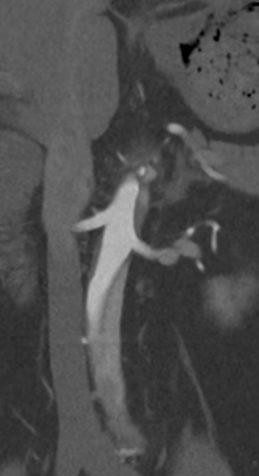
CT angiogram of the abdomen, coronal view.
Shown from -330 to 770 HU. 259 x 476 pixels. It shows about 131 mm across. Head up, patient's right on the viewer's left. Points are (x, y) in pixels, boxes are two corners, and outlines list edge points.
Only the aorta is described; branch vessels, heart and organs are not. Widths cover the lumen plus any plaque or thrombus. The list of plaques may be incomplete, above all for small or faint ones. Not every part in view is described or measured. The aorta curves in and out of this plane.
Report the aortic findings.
Abdominal aorta outline (128, 178) (145, 190) (148, 205) (139, 245) (123, 266) (117, 369) (125, 396) (114, 398) (94, 385) (105, 383) (97, 382) (90, 364) (94, 354) (83, 314) (96, 265) (92, 252) (105, 228) (102, 213): dissected, with a true and a false lumen, greatest width here about 19 mm. True lumen: outline (128, 178) (135, 178) (138, 183) (135, 187) (138, 194) (134, 201) (133, 219) (135, 235) (140, 241) (135, 250) (131, 249) (128, 252) (115, 276) (111, 278) (101, 308) (97, 335) (89, 340) (87, 292) (102, 245) (105, 228) (102, 223) (102, 213) (116, 196) (119, 187), about 430 HU. False lumen: outline (124, 267) (117, 322) (117, 374) (122, 381) (123, 396) (116, 398) (117, 383) (106, 374) (104, 379) (97, 375) (96, 366) (100, 361) (94, 356) (97, 346) (104, 348) (102, 336) (106, 330) (108, 297); (143, 198). Non-calcified plaque or thrombus: (96, 253); (140, 210).